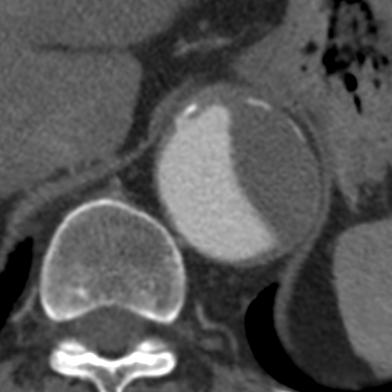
CT angiography of the aorta, axial slice.
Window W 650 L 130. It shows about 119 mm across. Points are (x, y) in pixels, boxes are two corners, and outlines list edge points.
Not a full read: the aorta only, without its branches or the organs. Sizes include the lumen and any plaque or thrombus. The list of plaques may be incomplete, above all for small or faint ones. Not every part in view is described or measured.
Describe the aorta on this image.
Aorta (159, 101)-(315, 259): aneurysmal, diameter about 49 mm. Patent lumen: (202, 191), along the right wall, about 240 HU. Non-calcified wall material: outline (227, 103) (272, 109) (284, 116) (293, 136) (302, 137) (313, 156) (315, 197) (311, 212) (298, 232) (268, 255) (260, 251) (270, 243) (270, 234) (234, 180), along the left wall. Calcified plaque: (191, 108), along the right anterior wall.